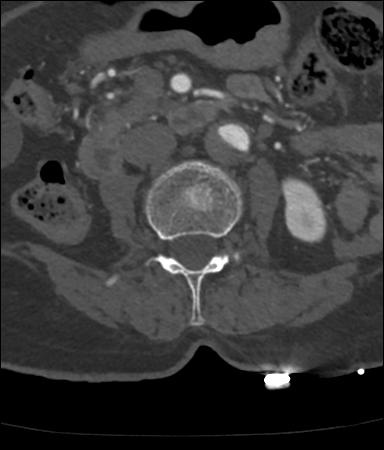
Axial CT angiography image of the abdomen.
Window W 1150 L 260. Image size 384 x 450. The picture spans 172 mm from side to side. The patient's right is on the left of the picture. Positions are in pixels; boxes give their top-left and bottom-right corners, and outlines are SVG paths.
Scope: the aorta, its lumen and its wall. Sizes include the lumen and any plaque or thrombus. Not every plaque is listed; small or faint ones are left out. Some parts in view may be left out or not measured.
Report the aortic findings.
Abdominal aorta: outline M223 125H239L248 135V149L236 162L219 161L207 150V135L214 128Z
- finding: dissected, with a true and a false lumen
- size: 20 x 17 mm
- true lumen: (x=235, y=136), along the left anterior wall
- false lumen: outline M213 129H216L225 145L243 153L236 162L219 161L207 150V135Z, along the right posterior wall, about 90 HU